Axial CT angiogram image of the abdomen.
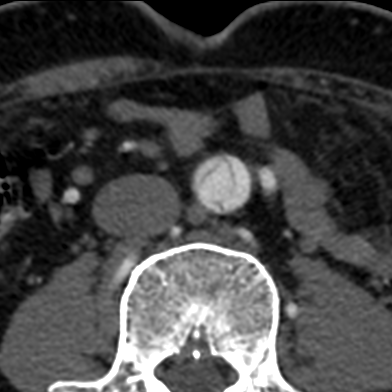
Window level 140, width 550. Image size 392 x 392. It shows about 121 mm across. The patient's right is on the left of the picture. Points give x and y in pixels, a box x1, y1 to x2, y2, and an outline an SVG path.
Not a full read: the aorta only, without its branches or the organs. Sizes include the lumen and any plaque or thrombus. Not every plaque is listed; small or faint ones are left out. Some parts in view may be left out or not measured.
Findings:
Abdominal aorta outline M213 159H237L246 168L248 195L239 206L213 210L199 199L195 188L197 170Z: dissected, with a true and a false lumen, diameter about 17 mm. True lumen: outline M213 159L231 161L233 186L226 208L219 201L215 208H208L195 188L197 170Z, near 260 HU. False lumen: outline M233 159L248 172V195L235 208L230 207Z, along the left wall, near 270 HU.
Conclusion:
Dissection of the abdominal aorta.